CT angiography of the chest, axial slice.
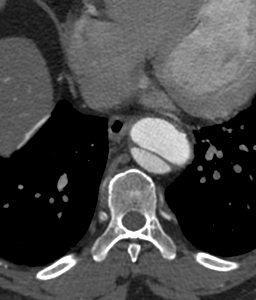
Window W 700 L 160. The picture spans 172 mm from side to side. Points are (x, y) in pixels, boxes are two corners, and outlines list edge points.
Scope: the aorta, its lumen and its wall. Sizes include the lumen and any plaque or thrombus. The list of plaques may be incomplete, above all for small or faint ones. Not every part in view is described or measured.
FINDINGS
Descending aorta outline (160, 121) (167, 121) (176, 125) (187, 137) (191, 149) (191, 155) (185, 163) (182, 165) (175, 165) (167, 172) (154, 172) (145, 169) (134, 159) (131, 153) (133, 142) (130, 132) (133, 129): dissected, with a true and a false lumen, about 34 mm wide, cut at a slant. True lumen: (147, 160), on the right posterior side. False lumen: outline (160, 121) (167, 121) (175, 125) (175, 128) (179, 131) (181, 130) (183, 135) (186, 136) (190, 145) (191, 155) (182, 165) (173, 164) (139, 142) (131, 139) (130, 132) (133, 129), along the left anterior wall, about 380 HU.
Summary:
Dissection of the descending aorta.